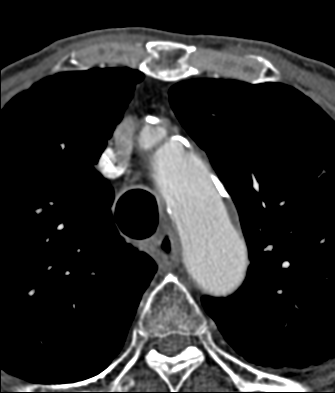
CT angiogram of the upper chest, axial slice.
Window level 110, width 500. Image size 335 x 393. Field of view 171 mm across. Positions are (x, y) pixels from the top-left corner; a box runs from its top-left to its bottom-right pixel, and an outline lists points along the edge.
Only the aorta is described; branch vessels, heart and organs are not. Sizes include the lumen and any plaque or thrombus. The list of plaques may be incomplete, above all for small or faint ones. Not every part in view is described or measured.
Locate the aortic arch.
Outline (149, 117) (159, 119) (168, 134) (189, 140) (209, 163) (232, 200) (236, 222) (243, 236) (245, 268) (239, 283) (226, 295) (202, 290) (187, 271) (178, 229) (152, 184) (151, 152) (140, 144).
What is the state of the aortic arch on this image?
Single lumen, without aneurysm or stenosis.
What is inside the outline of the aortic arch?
Patent lumen: outline (168, 140) (179, 141) (185, 153) (192, 152) (206, 166) (228, 219) (243, 241) (245, 248) (243, 276) (230, 291) (215, 294) (205, 290) (189, 273) (183, 261) (181, 237) (172, 207) (169, 199) (162, 196) (153, 177) (155, 173) (152, 164) (155, 161) (153, 156). Non-calcified plaque or thrombus: outline (184, 147) (197, 148) (209, 163) (212, 171) (210, 172) (204, 162) (192, 151) (185, 152); outline (222, 197) (228, 199) (236, 211) (239, 233) (229, 219) (221, 200). Calcified plaque: (151, 119); (184, 141); (217, 183).
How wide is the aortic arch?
Seen along its length, about 32 mm in width.